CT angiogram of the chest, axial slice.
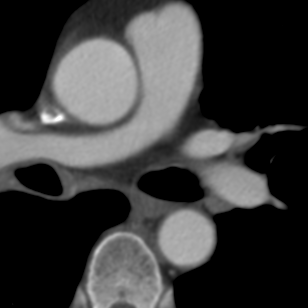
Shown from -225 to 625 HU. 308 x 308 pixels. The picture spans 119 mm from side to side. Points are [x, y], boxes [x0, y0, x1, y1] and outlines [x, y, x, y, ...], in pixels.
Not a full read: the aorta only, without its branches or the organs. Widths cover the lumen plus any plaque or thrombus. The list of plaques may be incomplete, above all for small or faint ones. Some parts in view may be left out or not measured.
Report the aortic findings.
Ascending aorta outline [89, 40, 109, 40, 121, 45, 131, 57, 137, 72, 135, 101, 121, 117, 107, 124, 91, 124, 72, 115, 58, 101, 53, 89, 54, 73, 61, 59, 70, 50]: no aneurysm, dissection or stenosis, about 33 mm across.
Descending thoracic aorta outline [181, 210, 199, 213, 213, 229, 213, 243, 209, 252, 195, 264, 172, 262, 158, 244, 158, 233, 165, 220]: not aneurysmal, dissected or narrowed, about 21 mm across.